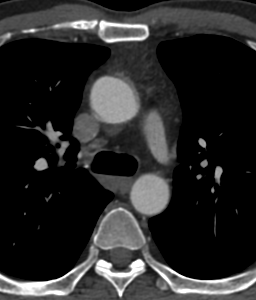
Transverse CT angiography image through the chest.
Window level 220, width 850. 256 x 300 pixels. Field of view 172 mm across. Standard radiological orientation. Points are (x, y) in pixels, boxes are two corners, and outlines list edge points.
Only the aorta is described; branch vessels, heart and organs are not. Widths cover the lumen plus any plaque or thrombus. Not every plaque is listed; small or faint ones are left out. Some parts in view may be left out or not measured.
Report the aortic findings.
Ascending aorta: outline (102, 77) (119, 79) (131, 89) (137, 104) (137, 110) (130, 118) (120, 122) (107, 122) (96, 116) (96, 112) (91, 103) (91, 92) (94, 84)
- finding: single lumen, without aneurysm or stenosis
- size: 34 x 29 mm
- patent lumen: about 330 HU
Descending aorta: outline (145, 175) (154, 175) (160, 178) (167, 186) (166, 203) (155, 213) (144, 213) (139, 211) (134, 206) (131, 199) (133, 185) (139, 178)
- finding: no aneurysm, dissection or stenosis
- size: about 26 mm across
- patent lumen: about 320 HU